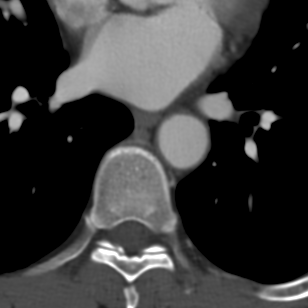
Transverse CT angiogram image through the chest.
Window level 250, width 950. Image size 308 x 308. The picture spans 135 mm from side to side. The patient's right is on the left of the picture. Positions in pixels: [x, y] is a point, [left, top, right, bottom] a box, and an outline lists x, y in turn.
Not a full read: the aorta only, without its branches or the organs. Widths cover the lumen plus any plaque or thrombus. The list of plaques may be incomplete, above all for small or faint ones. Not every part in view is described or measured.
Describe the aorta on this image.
[{"segment": "descending aorta", "location": "[158, 115, 206, 168]", "finding": "no aneurysm, dissection or stenosis", "size": "about 23 mm across"}]